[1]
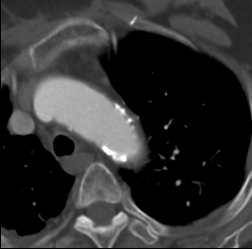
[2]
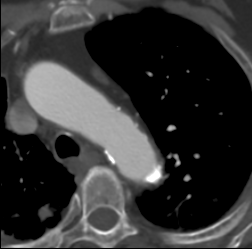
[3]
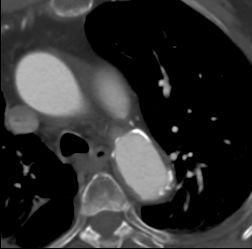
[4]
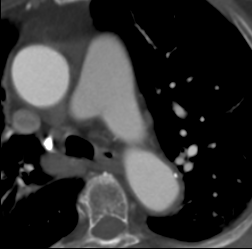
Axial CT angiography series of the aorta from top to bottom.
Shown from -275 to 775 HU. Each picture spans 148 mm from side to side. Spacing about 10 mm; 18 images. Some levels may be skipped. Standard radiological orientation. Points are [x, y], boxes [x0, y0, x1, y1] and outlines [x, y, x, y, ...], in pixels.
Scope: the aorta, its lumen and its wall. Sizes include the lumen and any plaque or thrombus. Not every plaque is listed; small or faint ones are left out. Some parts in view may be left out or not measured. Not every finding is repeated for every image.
Image 1. Aortic arch outline [48, 77, 68, 77, 82, 81, 103, 93, 111, 101, 121, 105, 135, 123, 136, 133, 141, 146, 138, 159, 128, 162, 116, 161, 105, 154, 94, 143, 68, 130, 56, 121, 40, 120, 33, 109, 33, 91, 41, 80]: not aneurysmal, dissected or narrowed, seen along its length, about 28 mm in width. Wall calcification: [106, 150]; [122, 111].
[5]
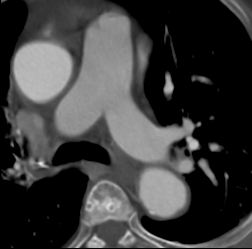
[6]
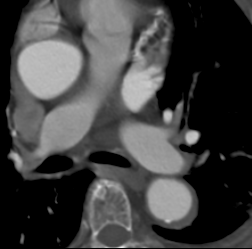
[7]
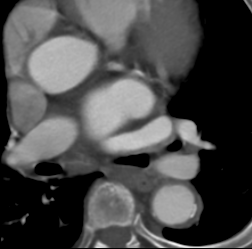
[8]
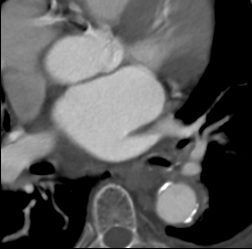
Image 7. Descending thoracic aorta outline [168, 183, 185, 185, 193, 193, 197, 203, 195, 216, 182, 226, 164, 224, 151, 213, 151, 197, 159, 186]: no aneurysm, dissection or stenosis, diameter about 27 mm.
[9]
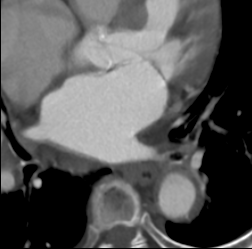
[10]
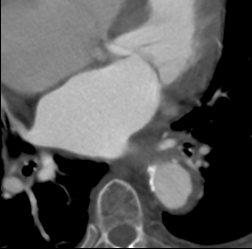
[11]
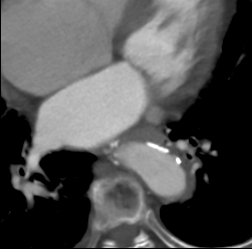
Image 9. Descending thoracic aorta outline [173, 170, 190, 173, 197, 180, 201, 190, 201, 200, 197, 210, 186, 219, 173, 220, 166, 218, 157, 210, 155, 205, 154, 189, 157, 180, 164, 173]: no aneurysm, dissection or stenosis, about 29 mm across. Contrast-filled lumen: [176, 195]. Non-calcified plaque or thrombus: [156, 190], along the right wall; [195, 207], on the left side.
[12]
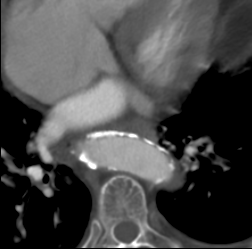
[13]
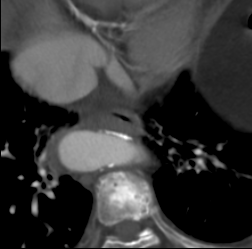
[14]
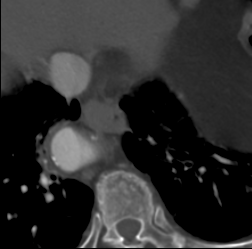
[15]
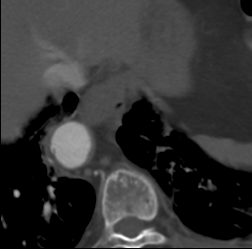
Image 13. Descending thoracic aorta outline [71, 130, 109, 131, 115, 134, 128, 135, 140, 146, 142, 160, 103, 170, 77, 171, 68, 169, 59, 159, 58, 143, 60, 138]: not aneurysmal, dissected or narrowed, cut lengthwise, about 24 mm wide. Wall calcification: [111, 165]; [125, 137].
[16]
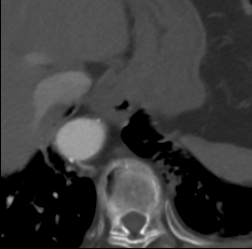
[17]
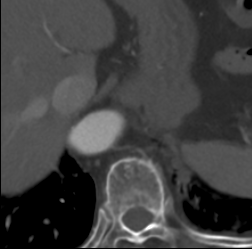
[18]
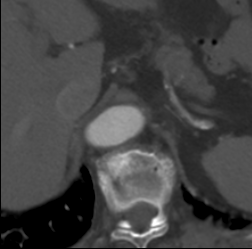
Image 17. Aorta outline [101, 110, 115, 111, 121, 115, 123, 126, 120, 133, 107, 149, 96, 153, 82, 153, 68, 143, 68, 134, 71, 128, 85, 116]: no aneurysm, dissection or stenosis, short axis about 23 mm (oblique cut).
Summary:
Mild dilatation of the descending thoracic aorta, seen on image 3. Borderline calibre of the ascending aorta, seen from images 4 to 6. No dissection or stenosis on these images. Atherosclerosis, with calcified and non-calcified wall material.